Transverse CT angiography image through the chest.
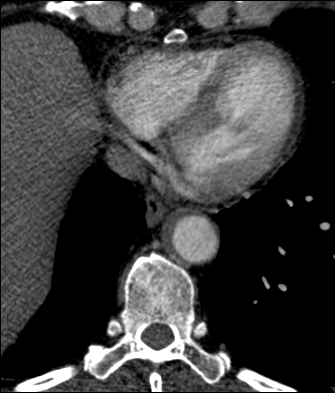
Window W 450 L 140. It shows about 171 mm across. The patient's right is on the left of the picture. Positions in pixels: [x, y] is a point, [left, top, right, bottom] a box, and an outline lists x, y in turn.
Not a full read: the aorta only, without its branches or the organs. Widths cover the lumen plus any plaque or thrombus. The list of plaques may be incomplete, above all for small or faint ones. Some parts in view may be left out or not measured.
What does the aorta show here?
Descending aorta outline [185, 208, 198, 208, 205, 211, 214, 220, 216, 226, 214, 249, 207, 257, 198, 261, 190, 261, 178, 256, 169, 247, 166, 240, 166, 227, 169, 220, 178, 211]: not aneurysmal, dissected or narrowed, diameter about 27 mm. Patent lumen: outline [191, 216, 205, 219, 209, 224, 208, 230, 213, 234, 215, 240, 214, 249, 210, 254, 198, 261, 190, 261, 183, 257, 177, 251, 173, 241, 177, 224, 185, 217], near 190 HU. Non-calcified wall material: outline [185, 208, 198, 208, 205, 211, 214, 220, 216, 233, 209, 230, 210, 224, 205, 218, 195, 215, 185, 216, 176, 224, 173, 232, 172, 241, 176, 249, 174, 251, 166, 240, 166, 227, 169, 220, 178, 211], on the right anterior side.